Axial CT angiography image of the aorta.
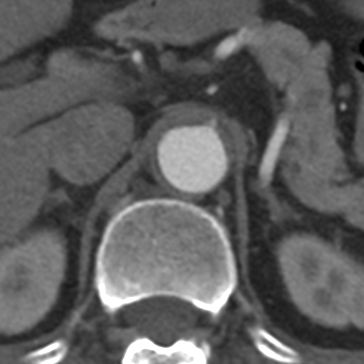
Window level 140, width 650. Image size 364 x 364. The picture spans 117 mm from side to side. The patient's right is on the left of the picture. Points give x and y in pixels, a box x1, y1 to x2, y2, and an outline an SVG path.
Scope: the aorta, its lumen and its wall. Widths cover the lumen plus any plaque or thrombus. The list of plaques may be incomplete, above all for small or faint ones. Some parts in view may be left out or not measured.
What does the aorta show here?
Aorta: x1=153 y1=125 x2=227 y2=196
- finding: single lumen, without aneurysm or stenosis
- size: about 24 mm across